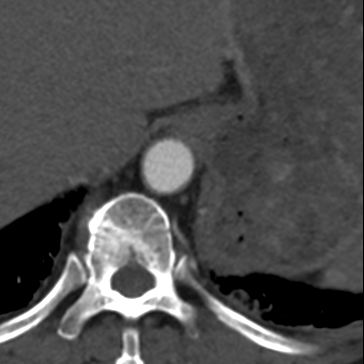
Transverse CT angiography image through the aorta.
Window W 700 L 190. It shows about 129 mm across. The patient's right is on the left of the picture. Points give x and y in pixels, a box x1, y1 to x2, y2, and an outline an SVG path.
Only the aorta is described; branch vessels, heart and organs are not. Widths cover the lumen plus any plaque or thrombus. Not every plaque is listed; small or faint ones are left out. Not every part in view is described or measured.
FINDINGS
Aorta x1=145 y1=141 x2=191 y2=191: no aneurysm, dissection or stenosis, about 18 mm across. Contrast-filled lumen: about 310 HU.
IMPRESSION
No aneurysm, dissection or stenosis here.